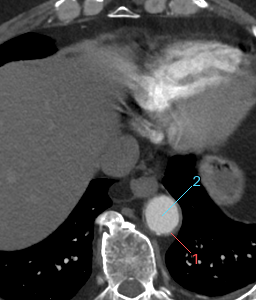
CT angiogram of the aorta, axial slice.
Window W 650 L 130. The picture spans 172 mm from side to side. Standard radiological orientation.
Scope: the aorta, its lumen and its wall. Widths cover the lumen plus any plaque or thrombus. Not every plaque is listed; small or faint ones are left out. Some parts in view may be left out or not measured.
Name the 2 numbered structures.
1. Non-calcified wall material in the aorta.
2. Lumen of the aorta.
No aneurysm, dissection or stenosis here. Atherosclerosis, with non-calcified plaque or thrombus.